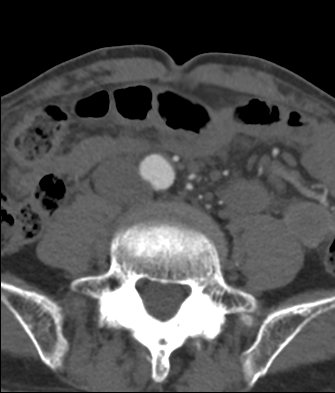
CT angiogram of the abdomen, axial slice.
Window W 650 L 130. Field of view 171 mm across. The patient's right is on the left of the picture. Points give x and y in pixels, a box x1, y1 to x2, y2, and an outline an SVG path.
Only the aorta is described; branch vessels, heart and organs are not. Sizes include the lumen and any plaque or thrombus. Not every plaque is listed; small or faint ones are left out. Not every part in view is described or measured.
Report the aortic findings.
[{"segment": "abdominal aorta", "location": "outline M150 155H159L172 169V182L165 188H156L140 173L141 162Z", "finding": "not aneurysmal, dissected or narrowed", "size": "short axis about 15 mm (oblique cut)", "contrast-filled lumen": "near 260 HU"}]